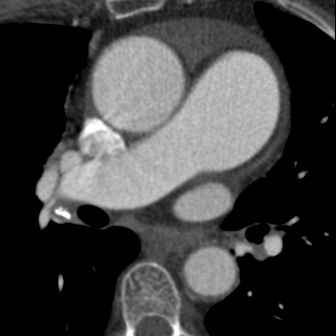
Axial CT angiogram image of the chest.
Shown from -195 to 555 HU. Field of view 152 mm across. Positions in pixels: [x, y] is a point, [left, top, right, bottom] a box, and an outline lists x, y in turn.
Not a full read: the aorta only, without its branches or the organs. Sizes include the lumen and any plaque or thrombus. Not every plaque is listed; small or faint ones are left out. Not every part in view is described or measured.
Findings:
Ascending aorta [94, 38, 182, 130]: wider than usual, measuring 43 by 40 mm.
Descending thoracic aorta [183, 248, 237, 302]: not aneurysmal, dissected or narrowed, about 25 mm across. Contrast-filled lumen: outline [206, 248, 224, 251, 233, 263, 233, 279, 222, 292, 201, 293, 189, 284, 186, 263, 198, 251]. Non-calcified wall material: outline [233, 280, 236, 280, 236, 285, 231, 293, 216, 302, 197, 299, 186, 288, 186, 285, 189, 285, 197, 293, 218, 294, 226, 290], along the posterior wall.
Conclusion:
Mild dilatation of the ascending aorta. Atherosclerosis, with non-calcified plaque or thrombus.